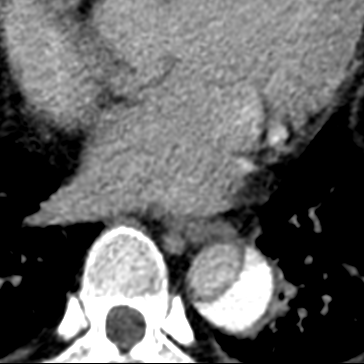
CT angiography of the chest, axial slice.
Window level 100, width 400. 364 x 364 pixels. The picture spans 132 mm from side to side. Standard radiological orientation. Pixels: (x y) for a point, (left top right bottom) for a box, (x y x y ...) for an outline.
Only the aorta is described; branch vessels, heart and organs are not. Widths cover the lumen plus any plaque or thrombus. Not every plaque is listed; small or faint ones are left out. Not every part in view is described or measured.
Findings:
Descending aorta (190 242 280 332): dissected, with a true and a false lumen, 34 x 31 mm. True lumen: (207 265), on the right anterior side, about 160 HU. False lumen: outline (248 247 254 249 271 269 273 292 265 311 250 328 232 332 211 322 195 304 215 299 238 280), along the left posterior wall, about 320 HU. Non-calcified wall material: (241 248), on the anterior side; (273 304), along the left posterior wall.
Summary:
Dissection of the descending aorta.